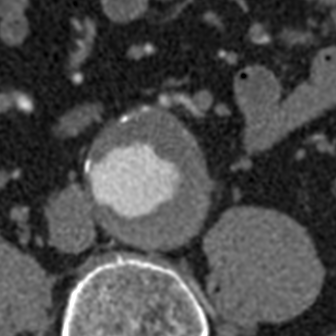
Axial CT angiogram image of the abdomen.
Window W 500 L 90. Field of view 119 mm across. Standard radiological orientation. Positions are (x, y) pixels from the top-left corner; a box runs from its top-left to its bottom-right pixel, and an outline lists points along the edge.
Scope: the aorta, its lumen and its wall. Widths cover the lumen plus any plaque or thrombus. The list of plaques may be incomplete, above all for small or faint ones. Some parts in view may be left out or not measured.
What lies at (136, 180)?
Contrast-filled lumen of the abdominal aorta.
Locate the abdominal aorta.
(85, 112)-(209, 247).
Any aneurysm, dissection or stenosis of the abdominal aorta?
Aneurysmal dilatation.
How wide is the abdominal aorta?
Diameter about 46 mm.
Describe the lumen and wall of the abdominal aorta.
Contrast-filled lumen: outline (142, 144) (150, 146) (159, 159) (171, 163) (177, 179) (171, 183) (173, 190) (169, 198) (155, 204) (147, 213) (129, 217) (114, 210) (111, 204) (95, 198) (90, 171) (108, 156) (113, 157) (120, 148), about 200 HU. Non-calcified wall material: (177, 214), around most of the circumference, near 40 HU.